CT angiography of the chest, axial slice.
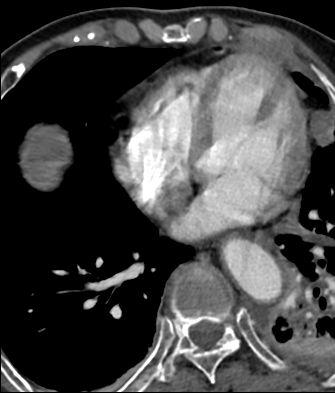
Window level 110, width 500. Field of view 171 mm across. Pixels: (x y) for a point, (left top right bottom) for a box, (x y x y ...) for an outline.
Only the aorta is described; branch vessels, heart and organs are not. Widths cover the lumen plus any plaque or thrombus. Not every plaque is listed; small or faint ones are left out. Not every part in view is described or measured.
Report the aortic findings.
Descending thoracic aorta: outline (230 238 242 238 256 244 273 258 281 272 281 291 270 302 254 300 233 282 223 268 220 261 220 248)
- finding: no aneurysm, dissection or stenosis
- size: short axis about 23 mm (oblique cut)
- patent lumen: about 230 HU